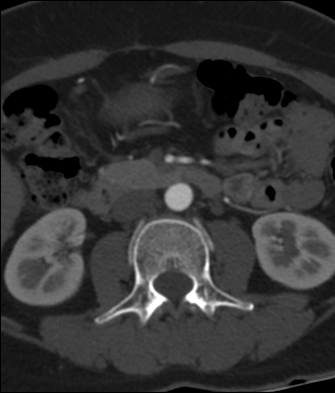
CT angiogram of the abdomen, axial slice.
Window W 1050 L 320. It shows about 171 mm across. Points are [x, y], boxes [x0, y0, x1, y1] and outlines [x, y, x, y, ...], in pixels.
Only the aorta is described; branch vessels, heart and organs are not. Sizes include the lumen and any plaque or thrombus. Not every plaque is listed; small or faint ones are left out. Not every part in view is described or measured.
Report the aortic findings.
Abdominal aorta: [165, 183, 192, 210]
- finding: normal
- size: about 14 mm across